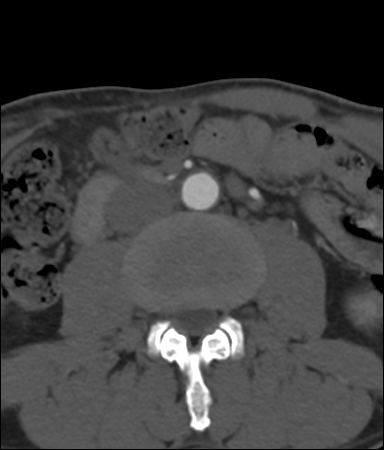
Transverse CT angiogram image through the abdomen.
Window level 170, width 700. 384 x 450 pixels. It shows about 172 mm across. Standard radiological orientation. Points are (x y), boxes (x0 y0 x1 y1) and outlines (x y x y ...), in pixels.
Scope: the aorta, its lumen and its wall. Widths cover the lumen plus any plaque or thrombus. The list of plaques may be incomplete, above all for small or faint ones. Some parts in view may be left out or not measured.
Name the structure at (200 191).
Patent lumen of the abdominal aorta.
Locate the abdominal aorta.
(183 174 218 209).
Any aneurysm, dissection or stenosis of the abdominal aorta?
Unremarkable.
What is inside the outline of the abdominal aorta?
Patent lumen: about 280 HU.
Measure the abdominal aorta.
16 x 16 mm.